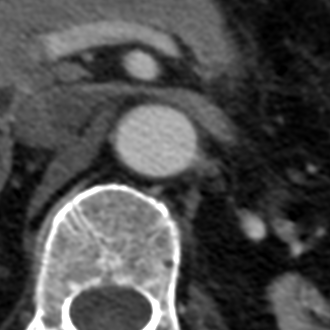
Transverse CT angiography image through the aorta.
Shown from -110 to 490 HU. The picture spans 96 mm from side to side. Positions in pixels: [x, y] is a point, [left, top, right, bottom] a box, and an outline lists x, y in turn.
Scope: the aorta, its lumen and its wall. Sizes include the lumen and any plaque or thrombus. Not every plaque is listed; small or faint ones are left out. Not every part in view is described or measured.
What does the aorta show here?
Aorta outline [139, 107, 170, 107, 190, 123, 195, 132, 195, 151, 185, 168, 169, 175, 147, 175, 122, 160, 116, 149, 118, 125]: single lumen, without aneurysm or stenosis, measuring 24 by 20 mm.